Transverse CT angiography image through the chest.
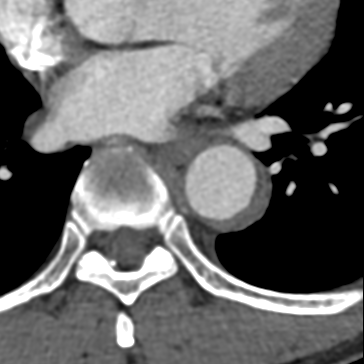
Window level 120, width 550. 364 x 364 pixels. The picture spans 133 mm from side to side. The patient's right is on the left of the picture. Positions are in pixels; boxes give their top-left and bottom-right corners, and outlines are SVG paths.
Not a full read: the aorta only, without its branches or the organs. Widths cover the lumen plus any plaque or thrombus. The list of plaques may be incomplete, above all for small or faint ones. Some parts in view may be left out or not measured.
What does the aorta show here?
Descending thoracic aorta outline M214 146L237 148L268 177L272 191L268 211L251 227L238 231L223 229L190 205L187 174L196 157Z: mild dilatation, measuring 34 by 28 mm. Contrast-filled lumen: (x=220, y=182), on the right anterior side, about 240 HU. Non-calcified plaque or thrombus: (x=255, y=209), on the left posterior side.